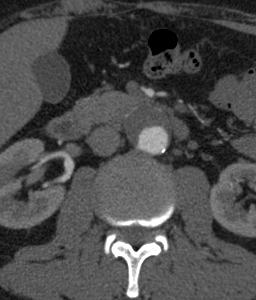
CT angiography of the abdomen, axial slice.
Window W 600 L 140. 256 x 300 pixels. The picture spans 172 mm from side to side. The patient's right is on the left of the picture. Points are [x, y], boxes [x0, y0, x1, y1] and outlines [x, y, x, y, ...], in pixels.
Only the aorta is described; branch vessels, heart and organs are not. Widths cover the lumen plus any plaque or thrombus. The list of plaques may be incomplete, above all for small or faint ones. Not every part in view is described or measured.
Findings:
Abdominal aorta outline [136, 104, 152, 104, 160, 109, 165, 115, 169, 124, 169, 134, 163, 152, 149, 153, 134, 147, 127, 134, 123, 116]: aneurysmal, short axis about 29 mm (oblique cut). Lumen: outline [152, 126, 161, 126, 167, 134, 167, 144, 165, 147, 161, 147, 160, 153, 149, 153, 136, 147, 139, 139, 138, 136, 141, 131, 145, 127], along the left posterior wall, about 240 HU. Non-calcified plaque or thrombus: outline [141, 105, 152, 105, 162, 111, 169, 124, 168, 134, 161, 125, 145, 126, 137, 136, 137, 143, 135, 144, 131, 141, 126, 131, 126, 121, 130, 112], along the anterior wall, about 40 HU. Wall calcification: [163, 150], along the left posterior wall.
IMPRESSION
Aneurysm of the abdominal aorta. Calcified and non-calcified wall material.